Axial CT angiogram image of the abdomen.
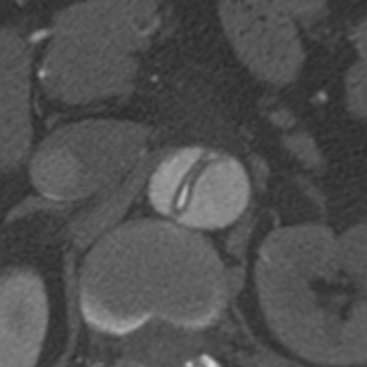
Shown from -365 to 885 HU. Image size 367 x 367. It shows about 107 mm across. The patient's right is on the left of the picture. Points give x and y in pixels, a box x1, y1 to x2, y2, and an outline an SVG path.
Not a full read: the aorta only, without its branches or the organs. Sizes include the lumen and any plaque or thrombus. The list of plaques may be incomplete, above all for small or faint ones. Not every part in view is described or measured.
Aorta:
Abdominal aorta outline M183 148H203L226 155L242 167L249 183V199L232 223L223 227H188L151 204L149 185L153 171L172 150Z: dissected, with a true and a false lumen, 30 x 23 mm. True lumen: outline M185 181L189 182L191 194L189 207L177 209L176 199Z, on the right posterior side, near 400 HU. False lumen: outline M183 148H198L199 152L175 188L171 217L151 204L149 185L158 164L170 152L175 154Z, on the right side; outline M226 156L242 167L249 183V199L242 213L223 227L177 223L176 214H184L190 208L195 187L206 169Z, along the left posterior wall.
IMPRESSION
Dissection of the abdominal aorta.